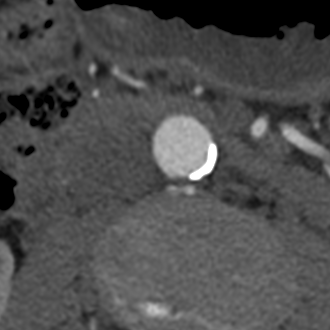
Axial CT angiography image of the abdomen.
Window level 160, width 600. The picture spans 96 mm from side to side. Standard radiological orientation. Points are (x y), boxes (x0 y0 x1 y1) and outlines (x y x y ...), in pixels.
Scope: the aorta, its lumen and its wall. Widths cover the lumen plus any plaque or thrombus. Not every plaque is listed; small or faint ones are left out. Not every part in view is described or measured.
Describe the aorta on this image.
Abdominal aorta: (154 116 217 177)
- finding: no aneurysm, dissection or stenosis
- size: measuring 20 by 17 mm
- contrast-filled lumen: near 260 HU
- wall calcification: (212 155), on the left posterior side